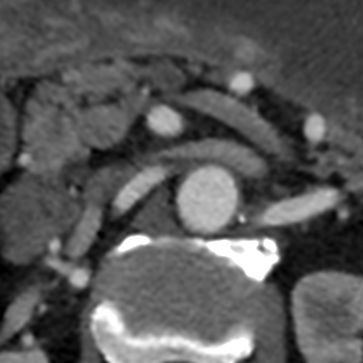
CT angiography of the abdomen, axial slice.
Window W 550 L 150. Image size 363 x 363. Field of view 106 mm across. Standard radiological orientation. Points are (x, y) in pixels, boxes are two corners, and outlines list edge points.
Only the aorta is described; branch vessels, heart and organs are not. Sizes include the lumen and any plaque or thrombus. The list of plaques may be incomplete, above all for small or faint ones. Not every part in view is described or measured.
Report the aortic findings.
Abdominal aorta: outline (203, 167) (224, 170) (235, 188) (235, 212) (214, 231) (193, 228) (179, 205) (181, 186)
- finding: no aneurysm, dissection or stenosis
- size: measuring 19 by 17 mm